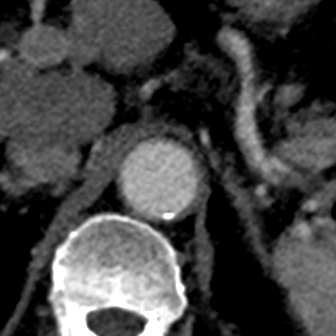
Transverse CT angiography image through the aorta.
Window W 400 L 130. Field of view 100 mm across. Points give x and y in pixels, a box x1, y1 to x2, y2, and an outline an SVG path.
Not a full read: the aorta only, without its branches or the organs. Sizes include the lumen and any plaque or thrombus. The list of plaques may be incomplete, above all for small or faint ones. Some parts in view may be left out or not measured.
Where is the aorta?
Outline M148 141L181 148L200 171L202 199L188 215L175 219L139 217L122 202V165Z.
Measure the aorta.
About 25 mm across.
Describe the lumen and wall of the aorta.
Lumen: about 190 HU. Wall calcification: (x=168, y=215), on the posterior side.
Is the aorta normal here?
Not aneurysmal, dissected or narrowed.